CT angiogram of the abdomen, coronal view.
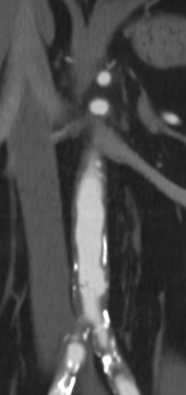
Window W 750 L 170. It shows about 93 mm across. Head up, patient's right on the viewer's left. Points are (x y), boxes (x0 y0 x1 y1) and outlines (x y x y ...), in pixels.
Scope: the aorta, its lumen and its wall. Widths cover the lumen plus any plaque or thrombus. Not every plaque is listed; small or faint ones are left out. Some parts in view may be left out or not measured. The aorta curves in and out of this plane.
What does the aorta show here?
Abdominal aorta outline (92 159 101 174 108 253 106 301 98 308 108 316 106 333 119 353 97 353 94 333 80 342 85 353 67 353 71 342 65 341 70 332 94 326 75 301 72 255 76 198): single lumen, without aneurysm or stenosis, greatest width here about 16 mm. Contrast-filled lumen: (89 231). Non-calcified plaque or thrombus: (75 252); (102 301); (108 350). Calcified plaque: (76 266); (104 259); (105 314).